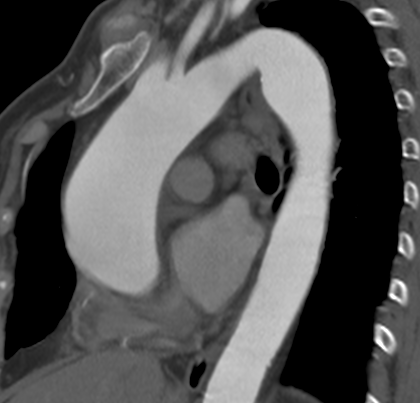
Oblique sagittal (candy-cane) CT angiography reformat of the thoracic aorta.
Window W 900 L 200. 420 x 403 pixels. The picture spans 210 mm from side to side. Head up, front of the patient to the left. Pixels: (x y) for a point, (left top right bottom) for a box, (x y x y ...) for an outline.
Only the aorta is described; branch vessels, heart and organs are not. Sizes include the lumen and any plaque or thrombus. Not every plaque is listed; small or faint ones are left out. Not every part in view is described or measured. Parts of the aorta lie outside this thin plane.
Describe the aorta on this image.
Aorta from the ascending part to the descending thoracic part: outline (261 29 299 39 325 74 331 145 322 247 253 401 202 402 257 286 299 167 296 140 264 95 260 69 255 65 240 77 164 172 153 243 74 243 67 189 93 141 140 81 172 74 177 64 187 74)
- finding: mild dilatation in the ascending part and in the descending part
- size: greatest width here about 44 mm